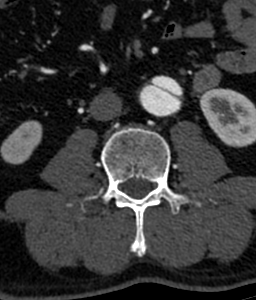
Transverse CT angiography image through the abdomen.
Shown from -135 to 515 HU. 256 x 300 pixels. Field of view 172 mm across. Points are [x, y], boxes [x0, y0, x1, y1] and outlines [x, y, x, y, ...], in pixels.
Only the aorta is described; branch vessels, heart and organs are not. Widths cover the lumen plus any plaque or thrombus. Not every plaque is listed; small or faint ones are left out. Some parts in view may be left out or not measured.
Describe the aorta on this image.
Abdominal aorta: [140, 76, 182, 116]
- finding: dissected, with a true and a false lumen
- size: measuring 29 by 27 mm
- true lumen: outline [156, 76, 167, 76, 173, 79, 182, 89, 182, 94, 179, 98, 180, 106, 177, 111, 174, 110, 178, 105, 177, 99, 163, 89, 157, 88, 152, 81], on the left anterior side
- false lumen: outline [150, 84, 153, 84, 157, 89, 163, 90, 176, 99, 177, 105, 173, 113, 157, 116, 143, 107, 140, 101, 140, 92, 146, 85], along the right posterior wall, near 370 HU